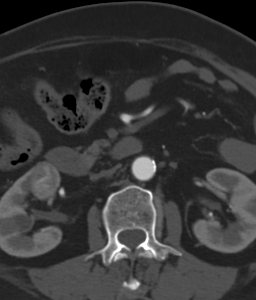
Axial CT angiogram image of the abdomen.
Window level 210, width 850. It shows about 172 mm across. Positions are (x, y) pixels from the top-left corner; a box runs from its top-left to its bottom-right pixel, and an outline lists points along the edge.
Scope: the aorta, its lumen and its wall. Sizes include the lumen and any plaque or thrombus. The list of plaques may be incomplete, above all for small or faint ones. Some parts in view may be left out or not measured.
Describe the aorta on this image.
Abdominal aorta (132, 157)-(155, 180): not aneurysmal, dissected or narrowed, about 16 mm across. Calcified plaque: (154, 167), along the left anterior wall.